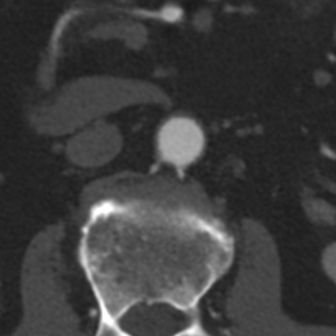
CT angiography of the abdomen, axial slice.
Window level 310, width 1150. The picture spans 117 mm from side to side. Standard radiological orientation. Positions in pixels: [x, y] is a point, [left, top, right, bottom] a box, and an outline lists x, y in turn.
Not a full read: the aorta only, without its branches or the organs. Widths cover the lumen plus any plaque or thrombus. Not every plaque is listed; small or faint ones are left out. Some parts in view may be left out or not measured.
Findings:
Abdominal aorta [157, 116, 204, 169]: no aneurysm, dissection or stenosis, about 18 mm across.
Conclusion:
No aneurysm, dissection or stenosis here.